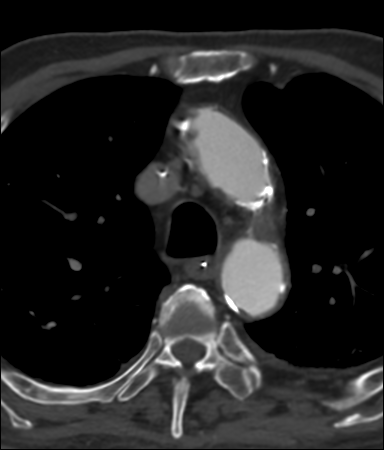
Axial CT angiogram image of the upper chest.
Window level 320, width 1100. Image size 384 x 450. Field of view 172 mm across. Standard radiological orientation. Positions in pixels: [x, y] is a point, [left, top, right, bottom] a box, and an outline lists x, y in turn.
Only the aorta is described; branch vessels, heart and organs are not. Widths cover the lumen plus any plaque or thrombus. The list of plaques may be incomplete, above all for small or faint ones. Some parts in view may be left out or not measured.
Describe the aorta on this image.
[{"segment": "aortic arch", "location": "outline [202, 107, 224, 111, 247, 131, 260, 144, 275, 173, 269, 207, 284, 245, 285, 292, 266, 317, 236, 314, 222, 293, 222, 260, 246, 227, 248, 215, 210, 186, 186, 159, 177, 129, 192, 111]", "finding": "no aneurysm, dissection or stenosis", "size": "cut lengthwise, about 29 mm wide", "contrast-filled lumen": "outline [210, 108, 247, 131, 261, 150, 261, 160, 267, 164, 269, 182, 255, 193, 254, 200, 241, 201, 228, 197, 216, 186, 211, 186, 200, 170, 198, 156, 189, 147, 197, 133, 188, 129, 186, 120, 195, 116, 195, 110]; outline [247, 236, 252, 236, 259, 242, 275, 245, 282, 264, 278, 299, 271, 309, 259, 315, 250, 315, 240, 308, 222, 288, 222, 263, 233, 244]", "non-calcified wall material": "outline [264, 207, 272, 212, 275, 230, 278, 233, 278, 237, 274, 237, 270, 242, 255, 239, 252, 224, 248, 222, 248, 213, 255, 216]; [272, 174]", "wall calcification": "[183, 127]; [231, 303]; [265, 161]; [269, 190]; [281, 288]"}]